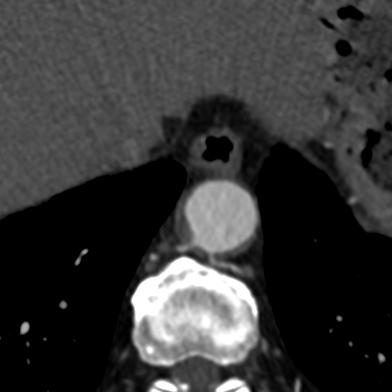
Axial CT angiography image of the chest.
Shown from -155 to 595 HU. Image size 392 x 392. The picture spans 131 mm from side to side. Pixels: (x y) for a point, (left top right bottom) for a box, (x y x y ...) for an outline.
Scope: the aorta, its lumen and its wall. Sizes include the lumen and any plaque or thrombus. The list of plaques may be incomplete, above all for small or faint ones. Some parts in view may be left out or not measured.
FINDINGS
Descending aorta outline (205 182 232 182 254 202 256 223 252 239 234 257 213 259 206 251 191 247 177 231 179 206): no aneurysm, dissection or stenosis, measuring 27 by 26 mm. Non-calcified wall material: (183 228), on the right side.
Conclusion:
No aneurysm, dissection or stenosis here. Non-calcified plaque or thrombus.